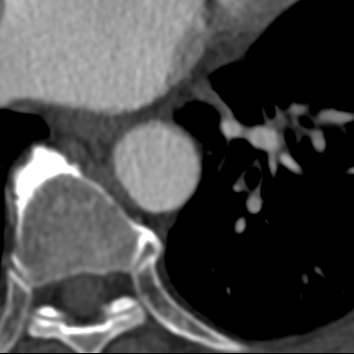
Transverse CT angiogram image through the chest.
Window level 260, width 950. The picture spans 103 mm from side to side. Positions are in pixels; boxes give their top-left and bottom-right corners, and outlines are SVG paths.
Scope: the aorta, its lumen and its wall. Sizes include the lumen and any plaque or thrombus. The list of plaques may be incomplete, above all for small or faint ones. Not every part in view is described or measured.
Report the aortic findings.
Descending thoracic aorta x1=113 y1=122 x2=197 y2=211: no aneurysm, dissection or stenosis, diameter about 25 mm.